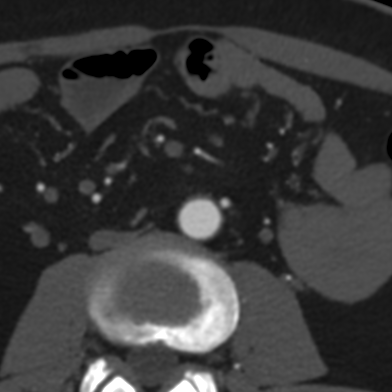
Axial CT angiogram image of the abdomen.
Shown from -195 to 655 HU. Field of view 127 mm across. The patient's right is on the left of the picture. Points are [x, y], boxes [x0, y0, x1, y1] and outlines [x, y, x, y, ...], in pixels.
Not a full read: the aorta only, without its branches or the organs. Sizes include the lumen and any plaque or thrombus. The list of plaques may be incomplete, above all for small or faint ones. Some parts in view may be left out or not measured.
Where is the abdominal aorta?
Outline [193, 199, 208, 199, 219, 210, 219, 226, 208, 237, 189, 237, 181, 229, 179, 213].
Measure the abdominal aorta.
14 x 13 mm.
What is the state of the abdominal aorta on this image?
Single lumen, without aneurysm or stenosis.
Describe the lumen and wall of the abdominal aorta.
Contrast-filled lumen: about 410 HU.